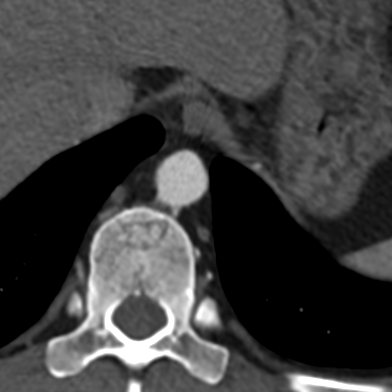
Transverse CT angiogram image through the aorta.
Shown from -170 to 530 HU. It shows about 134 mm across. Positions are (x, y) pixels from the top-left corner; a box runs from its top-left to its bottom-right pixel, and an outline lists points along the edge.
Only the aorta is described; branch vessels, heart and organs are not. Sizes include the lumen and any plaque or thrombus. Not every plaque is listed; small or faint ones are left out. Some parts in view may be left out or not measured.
Findings:
Aorta (158, 152)-(206, 202): normal, 18 x 17 mm.
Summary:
Normal aorta here.